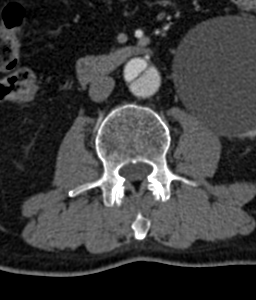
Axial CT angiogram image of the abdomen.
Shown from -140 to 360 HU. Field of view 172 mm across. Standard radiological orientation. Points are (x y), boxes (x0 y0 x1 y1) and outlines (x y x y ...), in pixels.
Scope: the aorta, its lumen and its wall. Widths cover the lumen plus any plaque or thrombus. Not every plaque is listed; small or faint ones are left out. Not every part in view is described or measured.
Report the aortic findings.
Abdominal aorta outline (135 58 142 59 157 73 158 85 150 94 135 94 125 78 125 67): dissection, 27 x 20 mm. True lumen: outline (135 58 142 59 146 63 146 66 135 77 128 81 125 78 125 67), along the right anterior wall. False lumen: outline (149 68 153 68 157 73 157 87 152 93 147 95 135 94 130 87 131 84 144 74 145 75), along the left posterior wall, about 170 HU.